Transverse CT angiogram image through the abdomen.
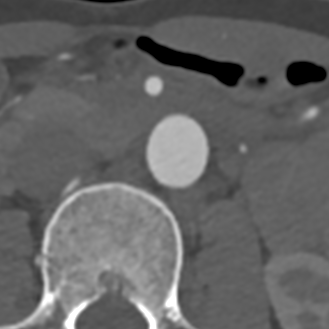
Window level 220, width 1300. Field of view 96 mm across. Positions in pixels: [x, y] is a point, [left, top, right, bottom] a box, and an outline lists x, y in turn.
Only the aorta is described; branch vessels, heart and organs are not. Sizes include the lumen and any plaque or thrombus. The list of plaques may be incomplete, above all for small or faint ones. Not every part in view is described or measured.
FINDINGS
Abdominal aorta outline [171, 117, 190, 119, 204, 138, 204, 164, 187, 183, 165, 183, 150, 166, 150, 138, 157, 126]: single lumen, without aneurysm or stenosis, measuring 20 by 17 mm.
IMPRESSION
No aneurysm, dissection or stenosis here.